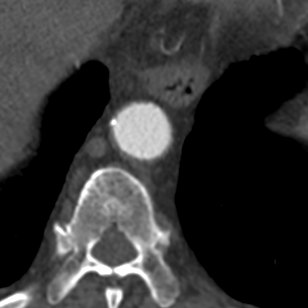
Axial CT angiography image of the aorta.
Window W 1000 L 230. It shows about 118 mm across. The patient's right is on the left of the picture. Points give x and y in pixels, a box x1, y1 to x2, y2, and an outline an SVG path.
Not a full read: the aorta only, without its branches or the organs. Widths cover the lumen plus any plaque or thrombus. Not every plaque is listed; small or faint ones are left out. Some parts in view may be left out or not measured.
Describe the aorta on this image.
Aorta: outline M133 102L157 104L164 111L171 129L167 148L149 162L128 160L112 142L111 119Z
- finding: not aneurysmal, dissected or narrowed
- size: measuring 24 by 24 mm
- patent lumen: about 530 HU
- wall calcification: (x=113, y=122), along the right wall